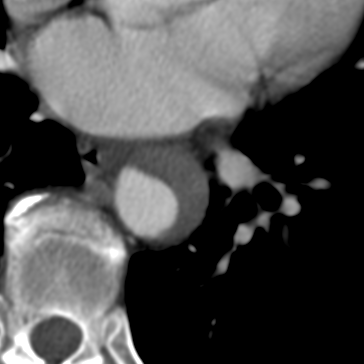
Transverse CT angiography image through the chest.
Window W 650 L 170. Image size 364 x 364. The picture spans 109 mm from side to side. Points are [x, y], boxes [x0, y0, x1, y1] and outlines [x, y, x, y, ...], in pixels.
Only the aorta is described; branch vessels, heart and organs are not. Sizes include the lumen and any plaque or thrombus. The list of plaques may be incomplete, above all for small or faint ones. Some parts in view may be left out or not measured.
FINDINGS
Descending thoracic aorta [115, 146, 210, 245]: non-enhancing wall thickening beside a narrowed lumen, diameter about 29 mm. Lumen: outline [125, 168, 160, 181, 177, 200, 174, 220, 154, 236, 136, 234, 119, 213, 115, 193], along the right posterior wall, 40% of the cross-section, about 300 HU. Wall thickening: [181, 173], along the left anterior wall.
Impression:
Non-enhancing wall thickening of the descending thoracic aorta.